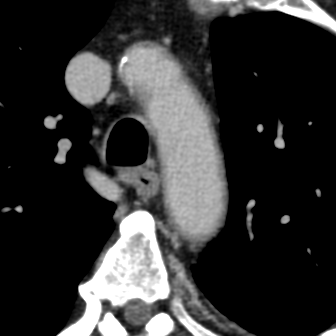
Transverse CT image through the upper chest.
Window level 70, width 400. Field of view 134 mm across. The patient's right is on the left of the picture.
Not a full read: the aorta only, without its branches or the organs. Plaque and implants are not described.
The image passes through the aortic arch.
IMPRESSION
Venous phase. The aortic blood measures about 140 HU. No aneurysm or dissection.